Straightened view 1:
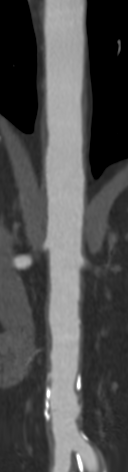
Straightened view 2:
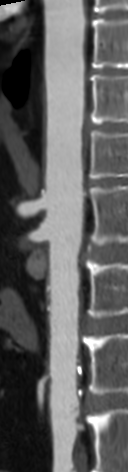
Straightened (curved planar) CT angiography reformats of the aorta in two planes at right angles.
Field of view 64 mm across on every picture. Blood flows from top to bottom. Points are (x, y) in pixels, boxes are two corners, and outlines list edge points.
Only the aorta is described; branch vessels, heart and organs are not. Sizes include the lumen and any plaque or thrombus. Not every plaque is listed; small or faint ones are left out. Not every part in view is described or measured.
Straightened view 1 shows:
Aorta from the descending thoracic part to the abdominal part outline (45, 0) (83, 0) (80, 107) (84, 177) (80, 253) (83, 263) (79, 269) (77, 303) (78, 369) (82, 386) (77, 416) (81, 423) (77, 429) (103, 456) (105, 471) (50, 471) (55, 440) (48, 433) (49, 424) (44, 417) (46, 376) (52, 362) (45, 173) (49, 139): no aneurysm, dissection or stenosis, greatest width here about 20 mm. Wall calcification: (48, 393); (78, 385); (80, 465); (84, 437).
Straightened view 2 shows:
Aorta from the descending thoracic part to the abdominal part (41, 0)-(85, 471): single lumen, without aneurysm or stenosis, greatest width here about 20 mm. Wall calcification: (79, 370); (80, 392).
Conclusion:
No aneurysm, dissection or stenosis here. Atherosclerosis, with calcified plaque.